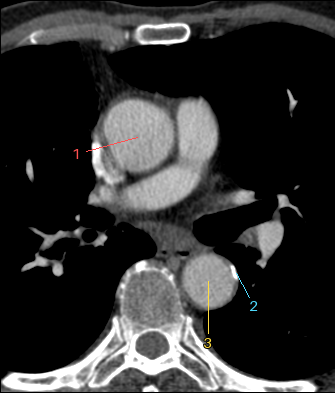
Transverse CT angiography image through the chest.
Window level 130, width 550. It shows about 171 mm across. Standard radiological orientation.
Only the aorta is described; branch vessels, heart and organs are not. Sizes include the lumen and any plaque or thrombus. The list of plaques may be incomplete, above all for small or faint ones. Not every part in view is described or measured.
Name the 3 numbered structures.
1. Contrast-filled lumen of the ascending aorta.
2. Wall calcification in the descending thoracic aorta.
3. Contrast-filled lumen of the descending thoracic aorta.
Borderline calibre of the ascending aorta. Atherosclerosis, with calcified and non-calcified wall material.